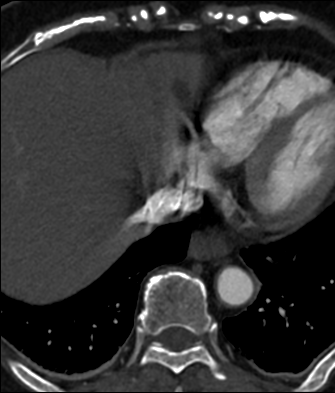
Axial CT angiogram image of the chest.
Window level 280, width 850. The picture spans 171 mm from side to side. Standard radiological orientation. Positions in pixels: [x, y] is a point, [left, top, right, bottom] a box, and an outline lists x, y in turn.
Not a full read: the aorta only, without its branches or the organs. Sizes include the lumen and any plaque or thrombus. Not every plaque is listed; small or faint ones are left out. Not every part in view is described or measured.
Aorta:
Descending aorta outline [228, 267, 236, 267, 241, 270, 252, 282, 252, 292, 243, 303, 228, 303, 217, 291, 219, 276]: single lumen, without aneurysm or stenosis, measuring 20 by 18 mm.
Summary:
No aneurysm, dissection or stenosis here.